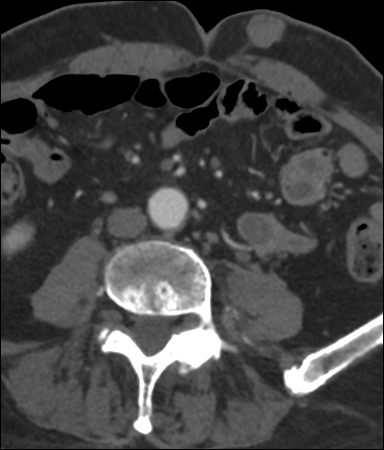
CT angiogram of the abdomen, axial slice.
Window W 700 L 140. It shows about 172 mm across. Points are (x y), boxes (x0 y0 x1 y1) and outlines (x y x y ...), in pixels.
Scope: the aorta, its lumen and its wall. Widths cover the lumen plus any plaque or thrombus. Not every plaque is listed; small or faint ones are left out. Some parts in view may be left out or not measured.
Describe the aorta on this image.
[{"segment": "abdominal aorta", "location": "outline (162 189 179 192 185 200 182 218 171 227 162 227 150 213 150 200)", "finding": "no aneurysm, dissection or stenosis", "size": "about 17 mm across", "lumen": "about 260 HU"}]